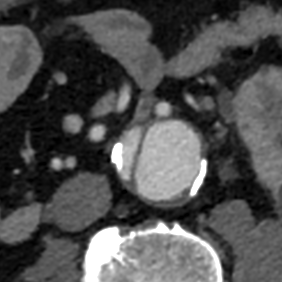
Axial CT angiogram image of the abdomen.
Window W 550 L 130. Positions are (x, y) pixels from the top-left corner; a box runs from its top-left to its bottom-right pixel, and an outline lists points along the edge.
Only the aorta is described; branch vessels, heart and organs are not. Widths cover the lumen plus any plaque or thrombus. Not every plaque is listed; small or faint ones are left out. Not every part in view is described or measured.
Aorta:
Abdominal aorta (106, 119)-(206, 201): dissection, with two lumens. True lumen: (130, 146), on the right side. False lumen: outline (166, 119) (182, 121) (197, 136) (199, 168) (180, 196) (155, 201) (136, 191) (134, 172) (147, 129) (155, 121), near 240 HU. Wall calcification: (115, 157), along the right wall; (197, 183), along the left posterior wall.
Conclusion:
Dissection of the abdominal aorta. Calcified plaque.